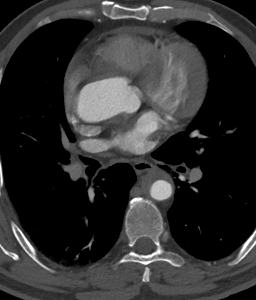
Axial CT angiogram image of the chest.
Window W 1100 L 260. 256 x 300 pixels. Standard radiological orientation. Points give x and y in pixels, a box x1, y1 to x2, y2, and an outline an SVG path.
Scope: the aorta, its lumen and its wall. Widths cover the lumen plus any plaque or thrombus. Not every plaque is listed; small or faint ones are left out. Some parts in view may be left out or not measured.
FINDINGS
Descending aorta x1=143 y1=172 x2=171 y2=199: dissected, with a true and a false lumen. True lumen: outline M157 180H163L171 187V193L168 197L156 199L151 196L150 189L153 183Z, on the left posterior side. False lumen: outline M153 172L165 173L171 182L163 179H157L154 181L148 191L149 197L143 190V181L148 174Z, along the right anterior wall, near 70 HU.
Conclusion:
Dissection of the descending aorta.